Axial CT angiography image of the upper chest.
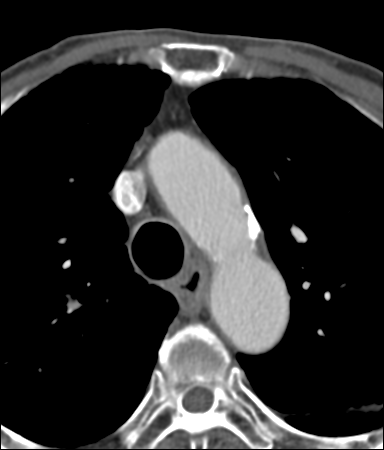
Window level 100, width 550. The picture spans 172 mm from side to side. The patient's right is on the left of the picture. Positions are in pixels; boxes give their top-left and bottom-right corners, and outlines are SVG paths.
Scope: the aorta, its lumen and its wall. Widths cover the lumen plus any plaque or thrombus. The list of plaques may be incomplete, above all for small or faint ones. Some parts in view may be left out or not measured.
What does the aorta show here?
[{"segment": "aortic arch", "location": "outline M170 129L189 132L210 144L236 174L248 200L249 208L260 228L266 254L281 278L287 296L284 326L275 344L266 351L245 353L233 346L210 309L212 263L207 252L168 215L153 194L146 170V160L162 135Z", "finding": "no aneurysm, dissection or stenosis", "size": "seen along its length, about 34 mm in width", "contrast-filled lumen": "near 220 HU", "non-calcified wall material": "(x=260, y=251)", "wall calcification": "(x=252, y=221)"}]